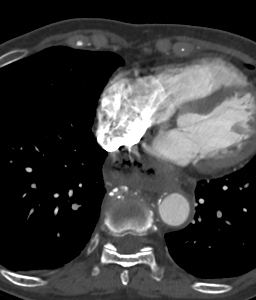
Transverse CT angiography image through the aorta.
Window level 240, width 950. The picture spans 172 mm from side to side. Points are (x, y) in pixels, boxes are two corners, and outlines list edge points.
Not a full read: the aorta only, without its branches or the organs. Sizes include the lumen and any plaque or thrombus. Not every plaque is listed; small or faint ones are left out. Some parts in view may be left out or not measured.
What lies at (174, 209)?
Contrast-filled lumen of the aorta.
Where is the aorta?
(158, 192)-(188, 224).
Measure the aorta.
23 x 20 mm.
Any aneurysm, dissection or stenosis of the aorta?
No aneurysm, dissection or stenosis.
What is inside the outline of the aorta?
Contrast-filled lumen: about 420 HU.